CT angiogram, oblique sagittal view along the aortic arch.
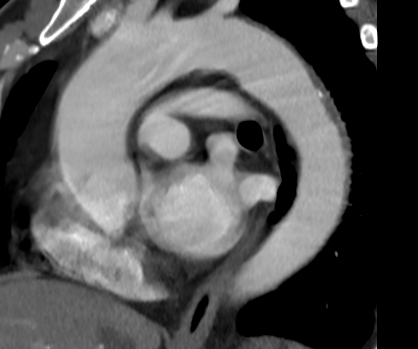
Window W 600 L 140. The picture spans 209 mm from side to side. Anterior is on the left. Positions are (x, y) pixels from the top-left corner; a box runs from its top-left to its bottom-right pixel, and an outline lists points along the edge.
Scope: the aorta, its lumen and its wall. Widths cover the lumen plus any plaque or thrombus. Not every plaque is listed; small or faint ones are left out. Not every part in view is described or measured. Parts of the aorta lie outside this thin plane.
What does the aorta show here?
Aorta from the ascending part to the descending thoracic part (56, 12)-(353, 295): wider than usual in the arch, greatest width here about 35 mm. Non-calcified wall material: outline (299, 57) (302, 57) (316, 73) (320, 79) (321, 88) (314, 88); outline (324, 89) (329, 92) (331, 103) (341, 117) (342, 125) (346, 129) (344, 133) (351, 142) (353, 152) (353, 158) (348, 162) (353, 168) (350, 172) (347, 205) (344, 208) (341, 204) (344, 195) (346, 157) (338, 129) (329, 118) (321, 101) (325, 95).